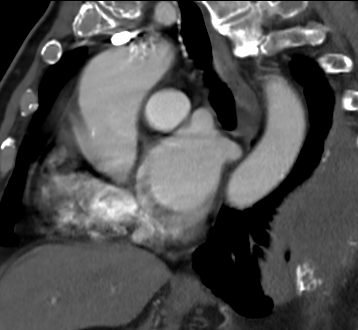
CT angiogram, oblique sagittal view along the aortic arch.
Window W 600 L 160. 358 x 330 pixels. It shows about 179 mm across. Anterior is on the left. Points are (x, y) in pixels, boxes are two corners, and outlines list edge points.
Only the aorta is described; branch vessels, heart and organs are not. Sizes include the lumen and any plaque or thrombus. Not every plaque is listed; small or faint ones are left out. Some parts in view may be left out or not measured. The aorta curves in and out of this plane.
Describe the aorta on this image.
Aorta from the ascending part to the arch (78, 27)-(173, 135): not aneurysmal, dissected or narrowed, greatest width here about 33 mm.
Descending thoracic aorta outline (272, 76) (282, 78) (296, 94) (302, 106) (302, 141) (284, 177) (267, 193) (249, 205) (238, 207) (228, 201) (226, 189) (236, 168) (256, 149) (265, 135) (268, 125) (268, 96) (265, 85): single lumen, without aneurysm or stenosis, greatest width here about 20 mm.